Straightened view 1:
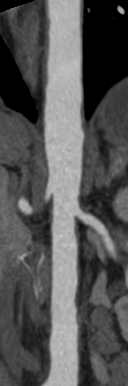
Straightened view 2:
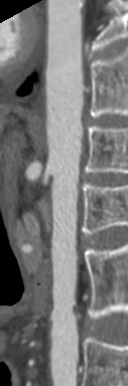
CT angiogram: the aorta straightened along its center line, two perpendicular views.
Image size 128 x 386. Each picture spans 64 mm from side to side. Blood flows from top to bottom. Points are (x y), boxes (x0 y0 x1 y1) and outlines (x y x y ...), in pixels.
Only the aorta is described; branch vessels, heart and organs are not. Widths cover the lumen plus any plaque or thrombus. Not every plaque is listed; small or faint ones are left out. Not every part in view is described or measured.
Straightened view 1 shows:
Aorta from the diaphragm to the abdominal part: outline (47 0 80 0 80 124 83 141 77 196 80 211 74 221 78 270 74 298 78 321 77 385 41 385 49 377 51 368 52 320 53 202 46 195 49 173 44 136 49 46)
- finding: no aneurysm, dissection or stenosis
- size: up to about 19 mm wide on this picture
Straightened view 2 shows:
Aorta from the diaphragm to the abdominal part: outline (48 0 84 1 80 9 83 135 77 184 73 306 78 335 75 385 53 385 49 360 52 344 50 316 54 302 51 262 53 178 47 169 45 88)
- finding: not aneurysmal, dissected or narrowed
- size: up to about 19 mm wide on this picture
Impression:
No aneurysm, dissection or stenosis here.